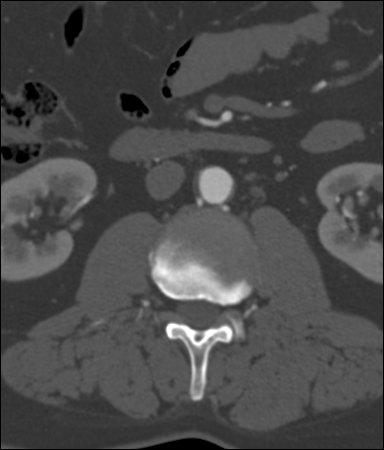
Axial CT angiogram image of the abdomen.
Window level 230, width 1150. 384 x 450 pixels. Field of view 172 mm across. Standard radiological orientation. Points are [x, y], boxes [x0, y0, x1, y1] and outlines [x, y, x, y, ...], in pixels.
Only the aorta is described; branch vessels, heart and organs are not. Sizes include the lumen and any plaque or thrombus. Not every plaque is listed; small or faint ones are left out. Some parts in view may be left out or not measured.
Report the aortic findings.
Abdominal aorta: outline [207, 168, 219, 168, 230, 177, 230, 189, 221, 201, 208, 201, 195, 188, 195, 176]
- finding: not aneurysmal, dissected or narrowed
- size: 17 x 15 mm